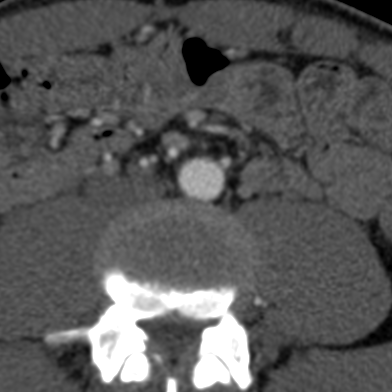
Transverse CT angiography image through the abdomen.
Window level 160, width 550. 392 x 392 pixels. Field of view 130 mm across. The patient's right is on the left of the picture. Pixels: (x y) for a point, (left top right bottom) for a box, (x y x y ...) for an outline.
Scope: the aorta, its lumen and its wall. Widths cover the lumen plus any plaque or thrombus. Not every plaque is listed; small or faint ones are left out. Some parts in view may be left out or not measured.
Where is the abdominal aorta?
Outline (195 158 216 162 222 168 222 189 209 200 191 198 181 185 181 168).
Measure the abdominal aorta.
Measuring 15 by 14 mm.
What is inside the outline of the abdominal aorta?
Patent lumen: near 250 HU.
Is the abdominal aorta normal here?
Normal.